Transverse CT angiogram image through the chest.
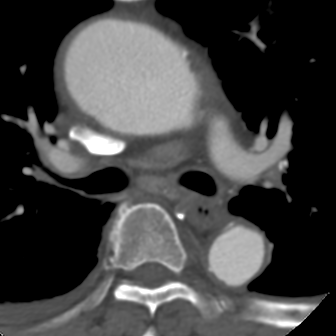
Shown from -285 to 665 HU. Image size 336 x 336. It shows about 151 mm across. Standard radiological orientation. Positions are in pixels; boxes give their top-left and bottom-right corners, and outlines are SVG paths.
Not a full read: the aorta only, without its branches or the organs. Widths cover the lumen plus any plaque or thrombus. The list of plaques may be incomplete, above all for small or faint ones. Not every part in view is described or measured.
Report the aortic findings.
Ascending aorta x1=56 y1=21 x2=215 y2=135: aneurysmal dilatation, short axis about 48 mm (oblique cut). Non-calcified plaque or thrombus: outline M72 35H75V39L67 51L64 79L81 111L73 109L62 98L56 80L59 56Z, along the right wall; outline M187 52L203 59L215 79L214 102L197 120H192V111L197 99L198 86L194 75L189 71Z, along the left wall.
Descending aorta x1=209 y1=222 x2=266 y2=284: no aneurysm, dissection or stenosis, about 27 mm across.